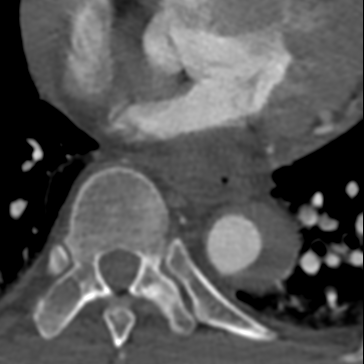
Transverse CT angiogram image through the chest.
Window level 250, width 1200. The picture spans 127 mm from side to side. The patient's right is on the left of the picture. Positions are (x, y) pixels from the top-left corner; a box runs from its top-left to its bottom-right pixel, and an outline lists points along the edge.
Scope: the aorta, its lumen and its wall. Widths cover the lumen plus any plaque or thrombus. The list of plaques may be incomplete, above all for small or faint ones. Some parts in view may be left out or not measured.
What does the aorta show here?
Descending thoracic aorta (206, 203)-(290, 281): non-enhancing wall thickening beside the lumen, measuring 30 by 26 mm. Patent lumen: outline (224, 215) (242, 215) (261, 234) (257, 256) (235, 274) (223, 274) (218, 270) (210, 262) (206, 250) (208, 233), along the right wall, taking 50% of the vessel's area. Wall thickening: outline (255, 203) (270, 205) (290, 229) (290, 264) (269, 281) (247, 281) (243, 277) (243, 271) (251, 263) (270, 254) (268, 235) (249, 216) (249, 209), on the left side.